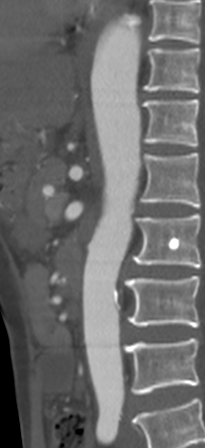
Sagittal CT angiogram reformat of the abdominal aorta.
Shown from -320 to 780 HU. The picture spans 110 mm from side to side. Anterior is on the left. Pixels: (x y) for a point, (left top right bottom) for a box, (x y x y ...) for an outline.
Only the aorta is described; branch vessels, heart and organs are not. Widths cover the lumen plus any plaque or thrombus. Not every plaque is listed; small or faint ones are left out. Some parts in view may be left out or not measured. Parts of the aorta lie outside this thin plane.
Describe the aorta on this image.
[{"segment": "aorta from the descending thoracic part to the abdominal part", "location": "outline (122 14 135 14 140 19 135 28 134 76 139 161 129 204 129 237 115 276 115 305 120 307 117 346 121 412 99 414 85 336 84 278 90 244 105 214 107 176 93 105 92 75 97 45)", "finding": "no aneurysm, dissection or stenosis", "size": "up to about 23 mm wide on this picture", "calcified plaque": "(115 294)"}]